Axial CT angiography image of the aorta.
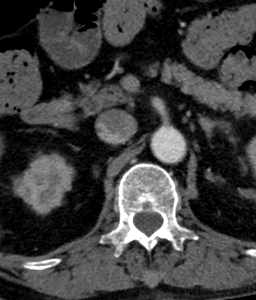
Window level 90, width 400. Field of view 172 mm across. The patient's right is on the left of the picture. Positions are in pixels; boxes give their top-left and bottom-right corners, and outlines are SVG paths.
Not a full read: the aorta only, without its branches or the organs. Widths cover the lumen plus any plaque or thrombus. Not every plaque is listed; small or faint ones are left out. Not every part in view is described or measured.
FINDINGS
Aorta outline M162 127H171L182 137L184 142L183 153L175 161H165L159 158L153 148L152 139Z: not aneurysmal, dissected or narrowed, diameter about 23 mm. Patent lumen: near 190 HU.
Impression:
No aneurysm, dissection or stenosis here.